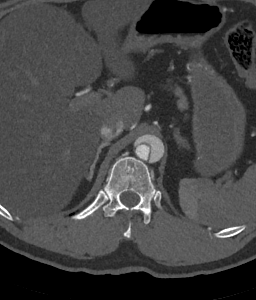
Transverse CT angiogram image through the aorta.
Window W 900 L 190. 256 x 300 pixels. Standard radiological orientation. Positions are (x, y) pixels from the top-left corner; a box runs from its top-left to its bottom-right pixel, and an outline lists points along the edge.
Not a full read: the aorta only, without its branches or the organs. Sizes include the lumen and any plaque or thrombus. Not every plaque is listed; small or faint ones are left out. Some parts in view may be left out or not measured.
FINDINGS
Aorta (135, 135)-(163, 162): dissection, with two lumens. True lumen: outline (135, 143) (144, 147) (147, 151) (148, 156) (146, 160) (137, 155) (137, 146), along the right posterior wall, about 390 HU. False lumen: (157, 149), along the left wall, about 280 HU.
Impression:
Dissection of the aorta.